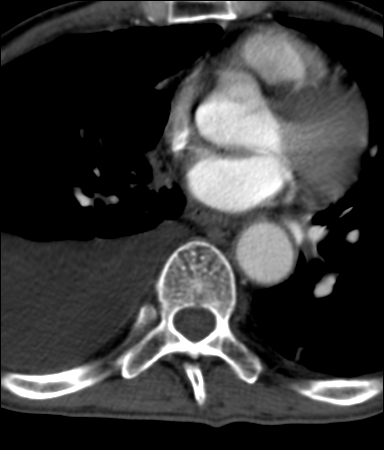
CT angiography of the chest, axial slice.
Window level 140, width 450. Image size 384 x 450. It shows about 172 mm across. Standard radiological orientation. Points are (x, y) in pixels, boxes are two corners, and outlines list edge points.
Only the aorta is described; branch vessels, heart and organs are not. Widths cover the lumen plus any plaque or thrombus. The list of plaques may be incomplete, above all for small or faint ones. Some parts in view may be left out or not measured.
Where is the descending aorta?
(236, 221)-(293, 282).
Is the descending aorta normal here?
Not aneurysmal, dissected or narrowed.
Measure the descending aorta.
Measuring 28 by 25 mm.
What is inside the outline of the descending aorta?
Patent lumen: about 220 HU.